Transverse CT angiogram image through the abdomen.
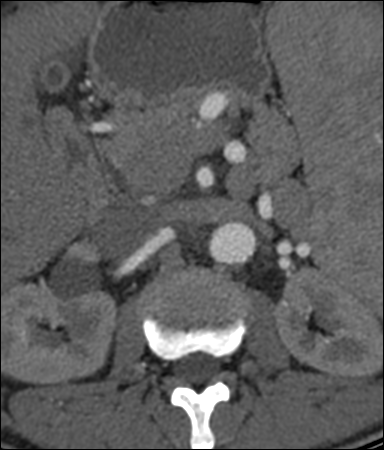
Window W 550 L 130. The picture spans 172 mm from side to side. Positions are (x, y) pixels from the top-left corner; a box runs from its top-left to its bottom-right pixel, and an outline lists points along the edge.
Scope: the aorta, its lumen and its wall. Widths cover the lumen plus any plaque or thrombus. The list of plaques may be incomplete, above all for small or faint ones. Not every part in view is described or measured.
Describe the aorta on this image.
Abdominal aorta: (212, 224)-(254, 261)
- finding: not aneurysmal, dissected or narrowed
- size: 20 x 17 mm